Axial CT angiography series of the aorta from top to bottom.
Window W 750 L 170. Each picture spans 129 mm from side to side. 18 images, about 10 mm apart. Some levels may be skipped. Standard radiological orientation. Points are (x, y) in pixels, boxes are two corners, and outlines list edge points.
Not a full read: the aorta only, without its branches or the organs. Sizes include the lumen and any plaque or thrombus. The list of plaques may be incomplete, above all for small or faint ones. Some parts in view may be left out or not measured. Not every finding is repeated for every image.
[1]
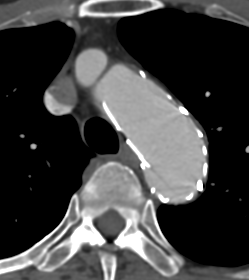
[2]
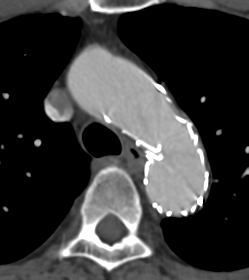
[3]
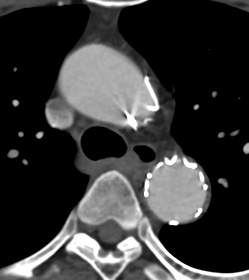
Image 3. Ascending aorta outline (90, 45) (101, 45) (116, 51) (137, 69) (141, 75) (141, 85) (138, 91) (145, 97) (144, 106) (149, 111) (149, 116) (143, 122) (139, 122) (127, 111) (120, 115) (117, 122) (94, 118) (67, 101) (60, 86) (60, 75) (64, 63) (76, 51): slightly wide (borderline), with no dissection or stenosis, about 36 mm wide, cut at a slant. Descending aorta outline (172, 164) (181, 164) (187, 169) (194, 170) (197, 177) (206, 185) (206, 195) (202, 204) (187, 220) (163, 220) (147, 200) (147, 185) (152, 177) (163, 165): no aneurysm, dissection or stenosis, measuring 30 by 30 mm. A stent is in place; its struts show as bright spots around the lumen.
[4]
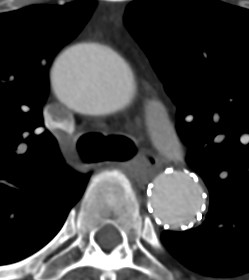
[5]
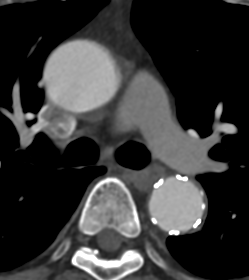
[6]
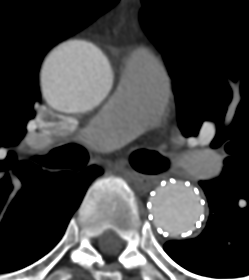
Image 6. Ascending aorta outline (68, 41) (91, 43) (106, 58) (111, 71) (111, 85) (105, 97) (97, 105) (85, 111) (67, 112) (54, 109) (43, 95) (43, 65) (58, 46): slightly wide (borderline), with no dissection or stenosis, measuring 38 by 36 mm. Descending aorta outline (174, 182) (195, 187) (198, 190) (199, 203) (202, 206) (202, 212) (194, 225) (179, 234) (170, 234) (156, 225) (152, 213) (152, 198) (155, 195) (155, 189) (160, 185): not aneurysmal, dissected or narrowed, 27 x 26 mm. Bright stent struts ring the lumen.
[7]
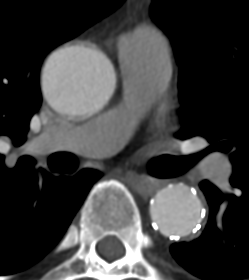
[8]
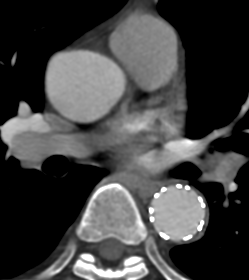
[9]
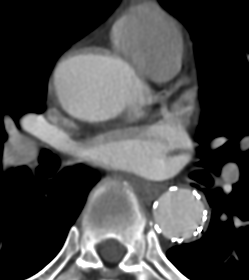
Image 8. Ascending aorta outline (72, 51) (89, 51) (98, 54) (113, 62) (122, 71) (124, 85) (120, 96) (103, 114) (94, 119) (73, 119) (64, 115) (51, 100) (47, 91) (47, 71) (50, 62) (58, 54): borderline calibre; not dissected or narrowed, about 38 mm across. Descending aorta outline (167, 187) (192, 189) (197, 195) (199, 207) (202, 210) (202, 216) (195, 228) (179, 239) (170, 238) (167, 232) (163, 232) (155, 226) (154, 201) (159, 196) (159, 192): not aneurysmal, dissected or narrowed, about 26 mm across. A stent is in place; its struts show as bright spots around the lumen.
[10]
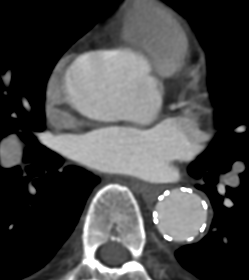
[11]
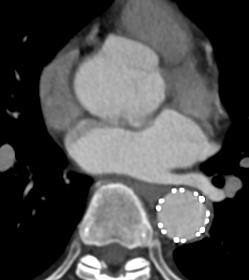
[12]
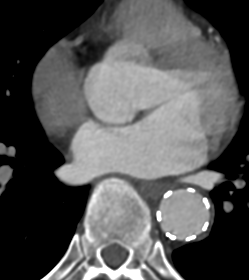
Image 10. Ascending aorta outline (96, 51) (135, 53) (147, 61) (149, 75) (156, 81) (156, 88) (160, 94) (159, 107) (155, 116) (148, 123) (141, 124) (125, 119) (99, 120) (91, 118) (76, 109) (67, 100) (64, 91) (67, 69) (80, 55): borderline in width, below aneurysm size; no dissection or stenosis, about 38 mm wide, cut at a slant. Descending aorta outline (172, 190) (197, 195) (204, 210) (204, 219) (197, 231) (194, 234) (188, 234) (183, 239) (174, 239) (159, 228) (157, 205): single lumen, without aneurysm or stenosis, measuring 25 by 24 mm. Bright stent struts ring the lumen.
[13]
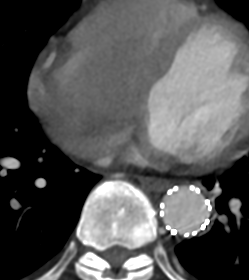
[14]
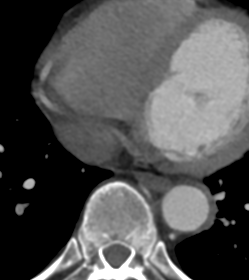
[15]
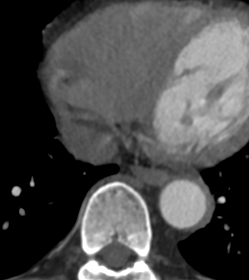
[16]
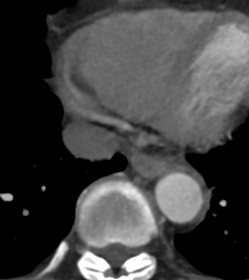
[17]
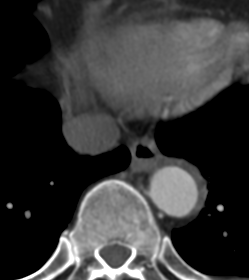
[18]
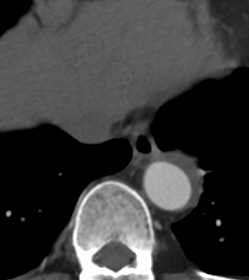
Image 16. Descending aorta outline (172, 173) (185, 174) (198, 185) (201, 204) (189, 220) (172, 220) (157, 203) (156, 186) (164, 177): single lumen, without aneurysm or stenosis, about 24 mm across.
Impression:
Mild dilatation of the ascending aorta, seen on image 4. No dissection or stenosis on these images. Non-calcified plaque or thrombus.